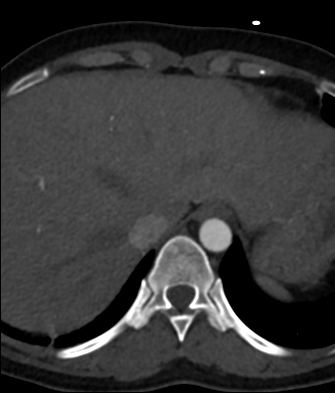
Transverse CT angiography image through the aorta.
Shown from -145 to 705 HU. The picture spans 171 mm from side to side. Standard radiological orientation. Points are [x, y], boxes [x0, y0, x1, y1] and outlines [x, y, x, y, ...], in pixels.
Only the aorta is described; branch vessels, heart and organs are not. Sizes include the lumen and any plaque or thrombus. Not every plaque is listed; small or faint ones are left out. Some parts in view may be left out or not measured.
FINDINGS
Aorta [200, 220, 230, 251]: unremarkable, about 16 mm across.
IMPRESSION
Normal aorta here.